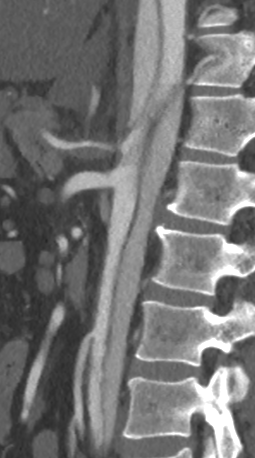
Sagittal CT angiogram reformat of the abdominal aorta.
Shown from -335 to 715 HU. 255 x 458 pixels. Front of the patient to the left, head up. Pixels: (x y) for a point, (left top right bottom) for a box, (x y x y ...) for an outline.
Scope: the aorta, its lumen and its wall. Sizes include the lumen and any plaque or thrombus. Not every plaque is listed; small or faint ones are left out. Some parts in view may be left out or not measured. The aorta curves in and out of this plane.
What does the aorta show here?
Aorta from the descending thoracic part to the abdominal part: outline (141 0 186 0 179 122 144 237 113 423 91 423 85 381 95 337 85 333 101 294 114 202 114 189 102 182 123 157 112 143 124 141 134 128)
- finding: dissection, with two lumens
- true lumen: (123 180); (173 38)
- false lumen: (146 49); (159 158)
- non-calcified wall material: (89 367); (90 332)